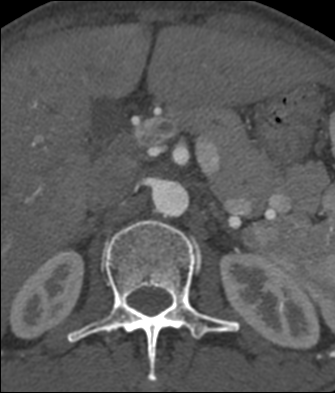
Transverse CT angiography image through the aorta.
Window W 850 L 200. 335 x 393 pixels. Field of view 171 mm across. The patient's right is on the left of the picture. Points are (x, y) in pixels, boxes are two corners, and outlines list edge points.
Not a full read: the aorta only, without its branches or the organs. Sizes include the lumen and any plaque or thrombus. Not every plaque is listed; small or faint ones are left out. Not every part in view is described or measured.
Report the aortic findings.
Aorta (152, 179)-(186, 218): not aneurysmal, dissected or narrowed, 21 x 18 mm. Patent lumen: near 330 HU.